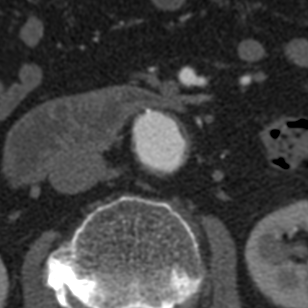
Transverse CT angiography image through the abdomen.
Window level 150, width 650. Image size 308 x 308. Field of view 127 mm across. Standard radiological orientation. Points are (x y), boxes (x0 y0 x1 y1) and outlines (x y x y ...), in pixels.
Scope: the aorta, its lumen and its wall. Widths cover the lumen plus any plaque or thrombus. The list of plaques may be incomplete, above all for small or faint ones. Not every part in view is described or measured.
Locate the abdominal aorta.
(134 111 188 170).
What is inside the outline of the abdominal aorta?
Patent lumen: about 260 HU.
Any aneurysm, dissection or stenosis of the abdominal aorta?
Single lumen, without aneurysm or stenosis.
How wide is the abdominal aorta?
About 21 mm wide, cut at a slant.